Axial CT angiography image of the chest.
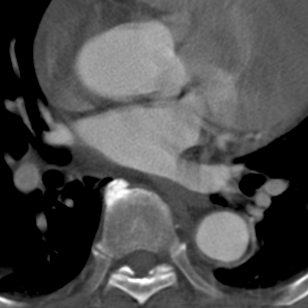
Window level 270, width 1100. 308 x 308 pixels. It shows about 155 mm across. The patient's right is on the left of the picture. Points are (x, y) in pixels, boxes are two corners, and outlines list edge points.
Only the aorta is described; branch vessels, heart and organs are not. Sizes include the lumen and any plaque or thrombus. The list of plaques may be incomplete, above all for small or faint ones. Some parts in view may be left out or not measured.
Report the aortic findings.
Proximal ascending aorta (77, 21)-(189, 97): borderline in width, below aneurysm size; no dissection or stenosis, short axis about 39 mm (oblique cut).
Descending thoracic aorta (194, 211)-(248, 265): not aneurysmal, dissected or narrowed, 28 x 28 mm. Non-calcified plaque or thrombus: (215, 262), along the right posterior wall.